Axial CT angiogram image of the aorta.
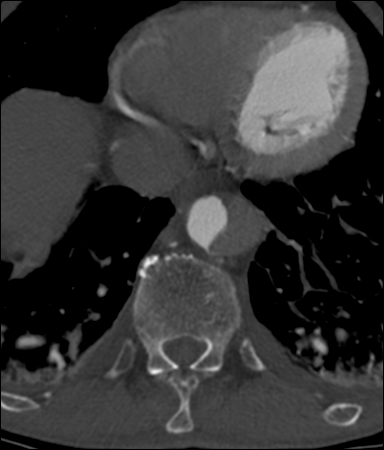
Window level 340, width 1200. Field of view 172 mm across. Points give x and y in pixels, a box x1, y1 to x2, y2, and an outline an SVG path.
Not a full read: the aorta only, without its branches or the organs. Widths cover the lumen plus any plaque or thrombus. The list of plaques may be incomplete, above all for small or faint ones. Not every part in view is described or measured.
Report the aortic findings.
Aorta outline M215 195H233L239 198L251 213V236L248 242L233 254H215L207 251L193 240L188 232L189 212L192 206L201 198Z: dissection, diameter about 28 mm. True lumen: (x=207, y=219), along the right wall, about 490 HU. Non-calcified wall material: (x=236, y=232), on the left side, about 100 HU.